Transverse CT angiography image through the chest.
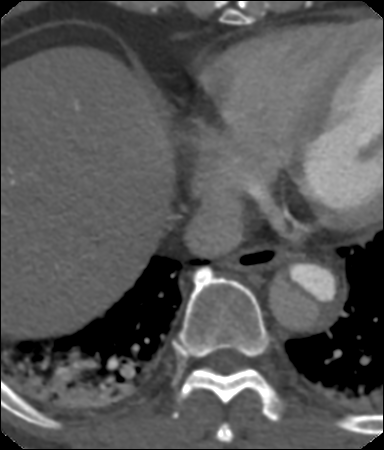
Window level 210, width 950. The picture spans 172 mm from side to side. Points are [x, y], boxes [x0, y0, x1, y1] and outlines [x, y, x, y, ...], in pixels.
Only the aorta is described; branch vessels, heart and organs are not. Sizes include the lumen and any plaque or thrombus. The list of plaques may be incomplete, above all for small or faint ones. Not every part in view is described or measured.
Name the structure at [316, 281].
True lumen of the descending thoracic aorta.
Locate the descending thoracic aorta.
[270, 260, 342, 332].
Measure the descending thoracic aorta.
Diameter about 33 mm.
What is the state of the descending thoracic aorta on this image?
Dissection.
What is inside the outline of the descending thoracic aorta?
True lumen: outline [292, 263, 313, 263, 329, 269, 335, 278, 333, 299, 329, 302, 320, 302, 292, 282, 288, 273, 288, 266], on the left anterior side, about 400 HU. False lumen: outline [279, 272, 282, 272, 285, 282, 290, 287, 319, 308, 330, 308, 342, 302, 338, 315, 326, 327, 315, 332, 297, 332, 286, 327, 273, 314, 270, 306, 270, 287], on the right posterior side, near 160 HU.